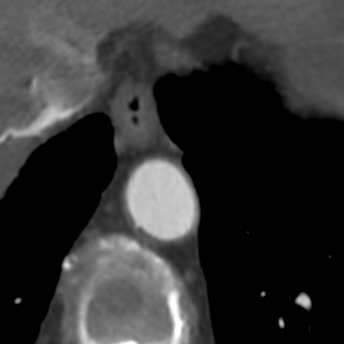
Axial CT angiography image of the chest.
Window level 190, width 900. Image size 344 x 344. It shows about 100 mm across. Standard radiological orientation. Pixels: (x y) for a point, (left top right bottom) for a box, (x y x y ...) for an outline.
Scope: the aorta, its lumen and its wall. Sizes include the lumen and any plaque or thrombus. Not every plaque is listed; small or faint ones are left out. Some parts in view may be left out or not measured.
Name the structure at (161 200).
Lumen of the descending aorta.
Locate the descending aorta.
(128 162 193 237).
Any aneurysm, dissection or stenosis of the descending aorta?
No aneurysm, dissection or stenosis.
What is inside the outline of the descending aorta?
Lumen: about 430 HU.
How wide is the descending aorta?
Short axis about 19 mm (oblique cut).